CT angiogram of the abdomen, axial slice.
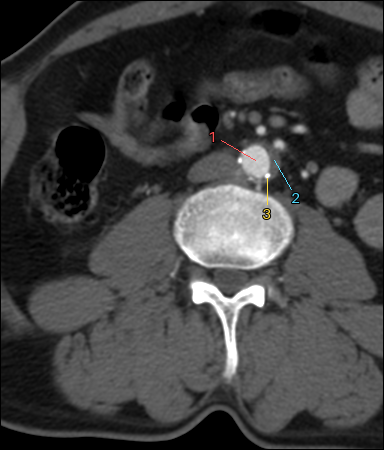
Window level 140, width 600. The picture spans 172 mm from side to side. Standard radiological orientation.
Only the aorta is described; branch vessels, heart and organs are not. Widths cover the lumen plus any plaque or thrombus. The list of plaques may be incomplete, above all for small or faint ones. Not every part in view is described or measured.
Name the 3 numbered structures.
1. Patent lumen of the abdominal aorta.
2. Wall thickening in the abdominal aorta.
3. Wall calcification in the abdominal aorta.
Non-enhancing wall thickening of the abdominal aorta. Aortic wall calcification.